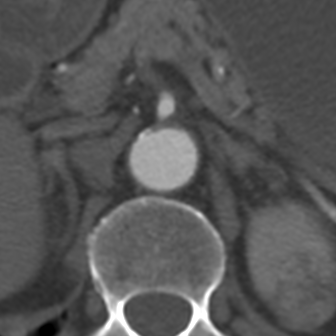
Axial CT angiography image of the aorta.
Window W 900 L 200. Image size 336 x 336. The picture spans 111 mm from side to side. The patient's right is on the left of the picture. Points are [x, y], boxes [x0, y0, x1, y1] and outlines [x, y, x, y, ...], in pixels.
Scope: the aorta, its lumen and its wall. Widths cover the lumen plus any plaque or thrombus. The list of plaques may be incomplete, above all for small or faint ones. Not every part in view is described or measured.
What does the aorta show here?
Aorta outline [160, 129, 184, 131, 195, 146, 193, 174, 172, 189, 143, 185, 129, 165, 133, 140, 140, 133]: not aneurysmal, dissected or narrowed, measuring 23 by 20 mm. Contrast-filled lumen: near 340 HU.